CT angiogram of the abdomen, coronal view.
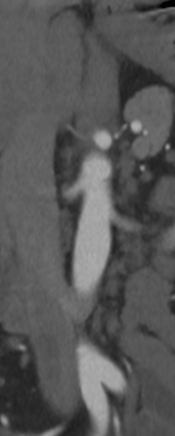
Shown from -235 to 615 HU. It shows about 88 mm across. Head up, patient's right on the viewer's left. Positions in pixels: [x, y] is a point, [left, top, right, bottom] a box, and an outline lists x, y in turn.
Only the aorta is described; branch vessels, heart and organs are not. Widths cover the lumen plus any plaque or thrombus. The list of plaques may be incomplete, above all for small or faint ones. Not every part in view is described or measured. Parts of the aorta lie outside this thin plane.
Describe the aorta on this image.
Abdominal aorta: [74, 156, 112, 290]
- finding: unremarkable
- size: only partly in this plane
Abdominal aorta: [77, 346, 122, 380]
- finding: unremarkable
- size: up to about 14 mm wide on this picture